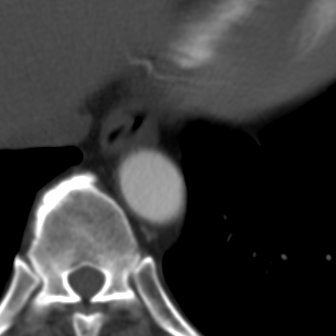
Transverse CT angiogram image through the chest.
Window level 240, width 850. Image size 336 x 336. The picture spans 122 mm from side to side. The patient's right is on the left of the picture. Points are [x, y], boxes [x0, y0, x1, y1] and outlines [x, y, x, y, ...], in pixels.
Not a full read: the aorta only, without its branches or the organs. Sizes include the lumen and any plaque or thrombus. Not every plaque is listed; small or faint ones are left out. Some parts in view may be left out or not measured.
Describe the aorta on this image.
Descending thoracic aorta outline [138, 155, 160, 156, 177, 173, 179, 203, 170, 216, 149, 218, 136, 211, 126, 199, 121, 173, 123, 166]: no aneurysm, dissection or stenosis, short axis about 20 mm (oblique cut). Patent lumen: near 340 HU.